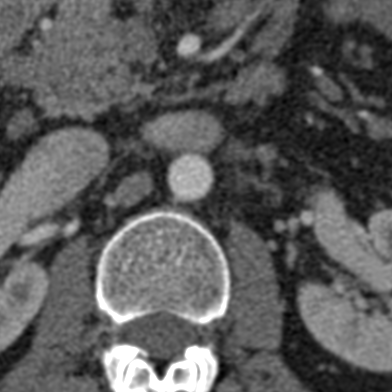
Transverse CT angiogram image through the abdomen.
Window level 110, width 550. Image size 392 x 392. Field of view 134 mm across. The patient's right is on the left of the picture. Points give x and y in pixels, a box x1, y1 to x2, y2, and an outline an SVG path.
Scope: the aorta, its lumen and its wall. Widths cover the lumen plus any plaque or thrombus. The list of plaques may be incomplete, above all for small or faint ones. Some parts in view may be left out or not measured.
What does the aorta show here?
Abdominal aorta outline M183 156H197L207 164L211 174L207 189L194 198H181L171 186V168Z: unremarkable, diameter about 15 mm.